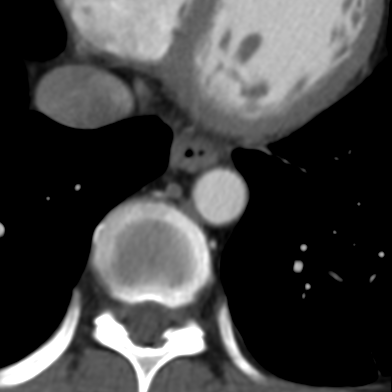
CT angiogram of the aorta, axial slice.
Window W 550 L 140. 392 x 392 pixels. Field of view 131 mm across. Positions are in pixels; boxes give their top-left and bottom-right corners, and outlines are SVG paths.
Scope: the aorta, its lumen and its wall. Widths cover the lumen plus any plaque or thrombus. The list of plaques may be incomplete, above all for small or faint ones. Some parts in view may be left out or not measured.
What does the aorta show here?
Aorta: outline M213 170H226L242 184V205L224 221H209L197 209L195 201L199 180Z
- finding: normal
- size: diameter about 17 mm
- contrast-filled lumen: near 260 HU